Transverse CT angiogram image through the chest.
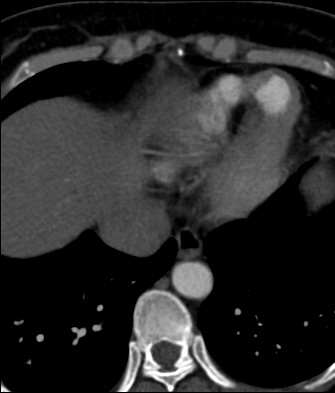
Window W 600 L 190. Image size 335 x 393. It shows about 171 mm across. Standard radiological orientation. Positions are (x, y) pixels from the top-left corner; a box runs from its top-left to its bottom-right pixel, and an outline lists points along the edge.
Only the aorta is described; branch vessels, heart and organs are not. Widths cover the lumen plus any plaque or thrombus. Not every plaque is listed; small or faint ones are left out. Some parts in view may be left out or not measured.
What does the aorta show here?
Descending thoracic aorta: (173, 263)-(210, 296)
- finding: unremarkable
- size: measuring 20 by 17 mm
- contrast-filled lumen: about 270 HU